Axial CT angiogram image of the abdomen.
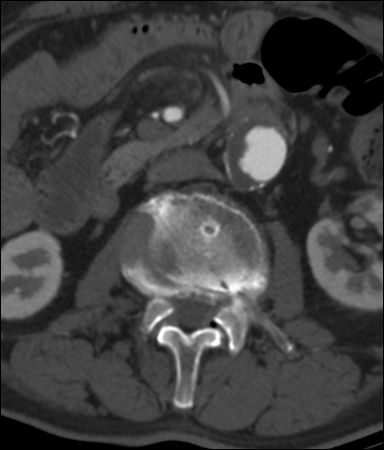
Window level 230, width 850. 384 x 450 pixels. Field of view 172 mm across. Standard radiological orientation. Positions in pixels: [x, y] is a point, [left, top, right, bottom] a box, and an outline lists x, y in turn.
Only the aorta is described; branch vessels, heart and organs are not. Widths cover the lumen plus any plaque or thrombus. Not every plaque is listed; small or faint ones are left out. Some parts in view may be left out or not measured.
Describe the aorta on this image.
[{"segment": "abdominal aorta", "location": "[222, 111, 284, 189]", "finding": "aneurysm", "size": "measuring 36 by 27 mm", "lumen": "outline [255, 128, 273, 129, 279, 133, 277, 139, 284, 141, 284, 165, 267, 179, 248, 176, 239, 167, 239, 154, 246, 146, 248, 133], on the left posterior side, about 430 HU", "non-calcified wall material": "outline [248, 111, 263, 111, 274, 116, 281, 125, 281, 131, 256, 126, 246, 134, 245, 146, 237, 155, 237, 166, 243, 174, 260, 180, 260, 183, 254, 188, 240, 188, 231, 180, 228, 171, 228, 147, 234, 122], along the right anterior wall"}]